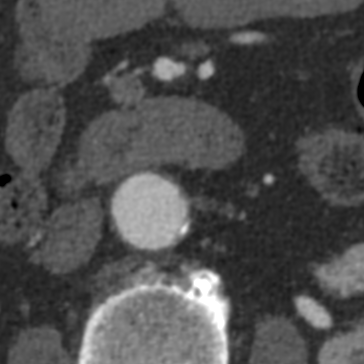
CT of the abdomen, axial slice.
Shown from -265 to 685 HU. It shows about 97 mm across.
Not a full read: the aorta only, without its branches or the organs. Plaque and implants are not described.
In view: abdominal aorta.
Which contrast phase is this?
This is an arterial-phase CT angiogram. Attenuation in the aorta is near 380 HU.
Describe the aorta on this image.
No aneurysm or dissection.